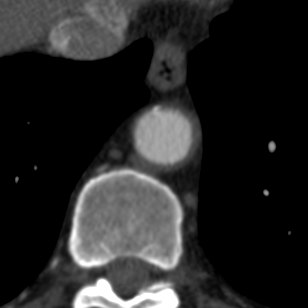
Axial CT angiogram image of the chest.
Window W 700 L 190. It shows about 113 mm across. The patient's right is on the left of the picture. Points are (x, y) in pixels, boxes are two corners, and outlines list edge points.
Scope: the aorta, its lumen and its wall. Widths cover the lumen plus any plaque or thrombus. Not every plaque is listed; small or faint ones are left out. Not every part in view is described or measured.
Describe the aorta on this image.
Descending aorta: (137, 108)-(189, 162)
- finding: no aneurysm, dissection or stenosis
- size: diameter about 20 mm